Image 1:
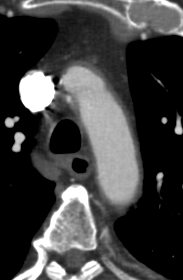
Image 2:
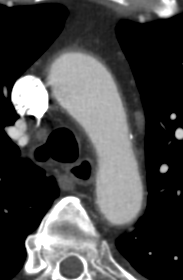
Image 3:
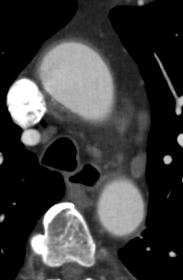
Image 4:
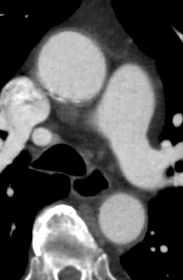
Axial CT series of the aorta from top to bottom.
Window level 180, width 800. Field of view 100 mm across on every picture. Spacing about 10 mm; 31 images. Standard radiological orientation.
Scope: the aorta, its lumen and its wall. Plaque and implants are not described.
Images 1 to 4: ascending aorta, aortic arch and descending aorta.
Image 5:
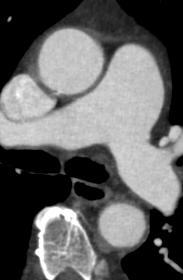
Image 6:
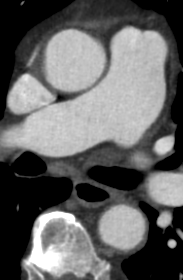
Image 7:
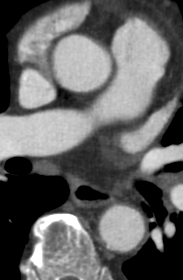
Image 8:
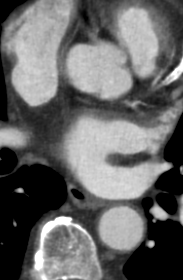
Images 5 to 8: ascending aorta and descending aorta.
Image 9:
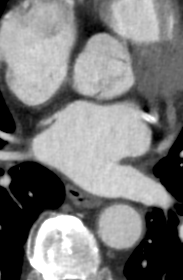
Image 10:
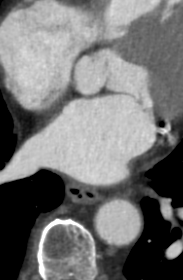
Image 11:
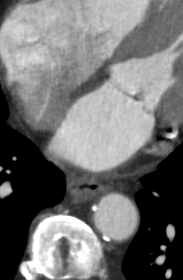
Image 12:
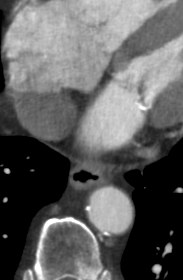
Images 9 to 12: proximal ascending aorta and descending aorta.
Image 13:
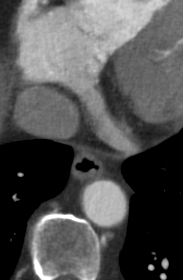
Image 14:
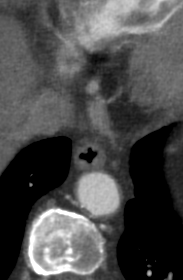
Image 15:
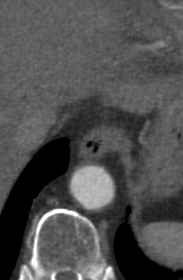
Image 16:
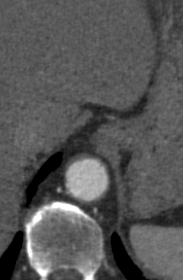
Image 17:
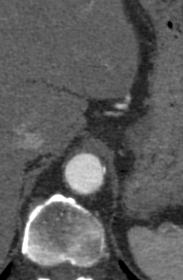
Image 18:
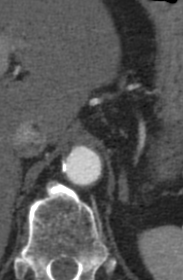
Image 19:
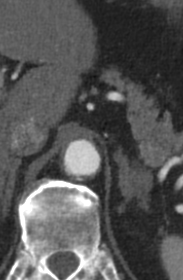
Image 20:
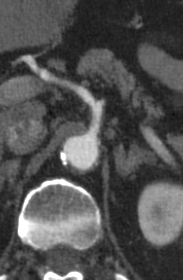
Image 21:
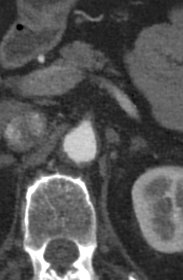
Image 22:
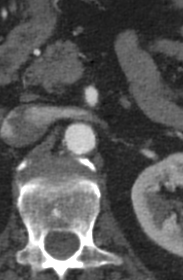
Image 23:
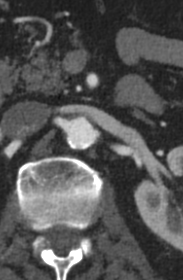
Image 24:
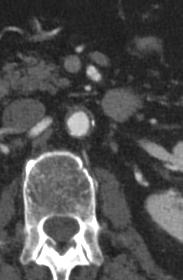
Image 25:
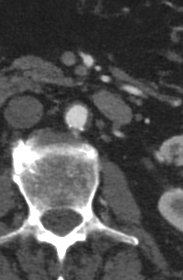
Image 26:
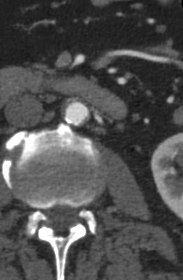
Images 23-26 pass through the abdominal aorta.
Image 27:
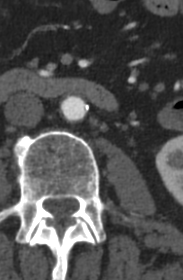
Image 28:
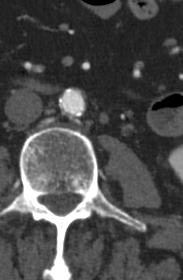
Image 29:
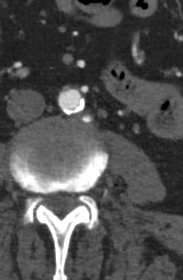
Images 27 to 29: abdominal aorta.
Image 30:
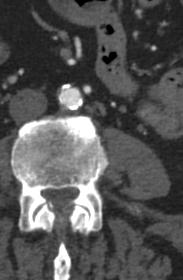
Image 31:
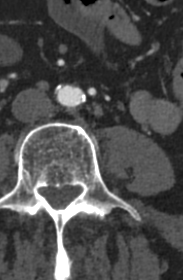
Images 30 to 31: abdominal aorta and aortic bifurcation.
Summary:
This is an arterial-phase CT angiogram. Attenuation in the aorta is near 380 HU. Aorta of a patient over 70, with age-related change at most.